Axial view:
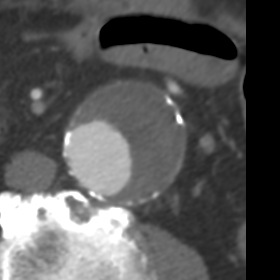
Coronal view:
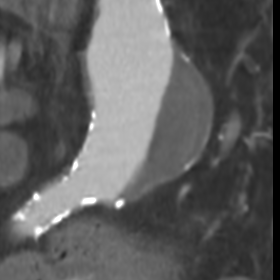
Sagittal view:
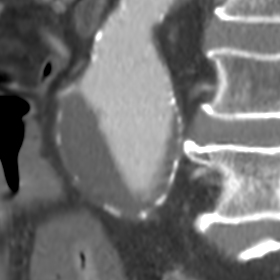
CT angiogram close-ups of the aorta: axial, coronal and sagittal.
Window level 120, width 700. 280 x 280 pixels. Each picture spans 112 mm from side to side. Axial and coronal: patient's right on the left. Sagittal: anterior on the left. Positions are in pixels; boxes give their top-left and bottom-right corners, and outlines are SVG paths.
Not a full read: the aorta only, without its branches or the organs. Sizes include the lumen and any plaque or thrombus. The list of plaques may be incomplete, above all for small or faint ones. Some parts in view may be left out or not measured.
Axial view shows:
[{"segment": "abdominal aorta", "location": "outline M119 80H135L161 89L176 109L183 128V144L171 176L154 193L132 202L92 197L59 158L58 134L68 109L92 90Z", "finding": "aneurysmal dilatation", "size": "about 49 mm across", "patent lumen": "outline M93 121L107 122L129 146V180L112 195H101L96 188L81 185L70 172L69 159L64 156V146L71 145V131Z, on the right posterior side, near 270 HU", "non-calcified plaque or thrombus": "outline M119 80L154 87V94L166 99L167 116L179 118L183 128V144L171 176L155 192L154 182L144 190L134 188L132 202L107 197L118 193L130 180V146L126 139L105 120L68 128L74 108L85 95Z, on the left anterior side, about 40 HU", "wall calcification": "(x=92, y=193), along the right posterior wall"}]
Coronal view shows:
[{"segment": "abdominal aorta", "location": "outline M101 0L160 1L170 46L180 48L209 89L211 137L177 179L156 182L138 198H29L54 183L87 138L82 134L88 107L84 96L91 93L83 82L84 55Z", "finding": "aneurysmal dilatation", "size": "up to about 48 mm wide on this picture", "patent lumen": "(x=128, y=65)", "non-calcified plaque or thrombus": "(x=87, y=85); (x=181, y=125)", "wall calcification": "(x=35, y=195); (x=159, y=7); (x=167, y=32)"}]
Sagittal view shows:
[{"segment": "abdominal aorta", "location": "outline M119 0L153 23L156 56L178 89L173 97L181 98L176 102L181 120L176 172L164 200L156 202L158 209L141 219H122L83 197L86 192L66 171L56 146L60 95H67L75 76L88 69L96 33Z", "finding": "aneurysmal dilatation", "size": "greatest width here about 48 mm", "patent lumen": "(x=126, y=89)", "non-calcified plaque or thrombus": "(x=86, y=151)", "wall calcification": "(x=98, y=36)"}]
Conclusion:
Aneurysm of the abdominal aorta. Calcified plaque and non-calcified plaque or thrombus.